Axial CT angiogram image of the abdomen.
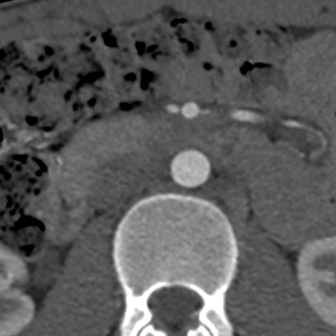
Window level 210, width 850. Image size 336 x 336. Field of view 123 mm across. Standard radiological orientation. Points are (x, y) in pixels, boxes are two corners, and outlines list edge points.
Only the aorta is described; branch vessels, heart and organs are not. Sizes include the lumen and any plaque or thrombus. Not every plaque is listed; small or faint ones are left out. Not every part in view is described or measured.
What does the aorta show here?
[{"segment": "abdominal aorta", "location": "outline (187, 150) (202, 154) (208, 162) (206, 178) (195, 186) (184, 186) (172, 176) (174, 158)", "finding": "normal", "size": "measuring 14 by 13 mm"}]